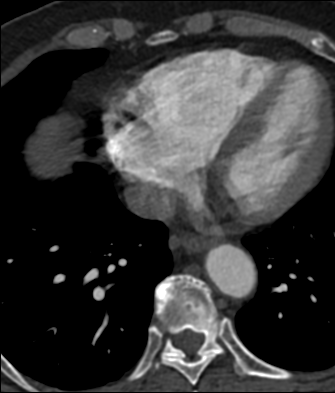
CT angiogram of the chest, axial slice.
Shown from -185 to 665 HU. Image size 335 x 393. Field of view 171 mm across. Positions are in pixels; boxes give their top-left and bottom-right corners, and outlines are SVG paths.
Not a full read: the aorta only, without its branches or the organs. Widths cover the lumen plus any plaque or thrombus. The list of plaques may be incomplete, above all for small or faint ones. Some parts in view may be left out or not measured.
Aorta:
Descending aorta x1=206 y1=245 x2=254 y2=296: single lumen, without aneurysm or stenosis, about 24 mm wide, cut at a slant. Patent lumen: near 330 HU.
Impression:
No aneurysm, dissection or stenosis here.